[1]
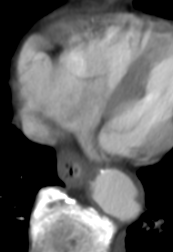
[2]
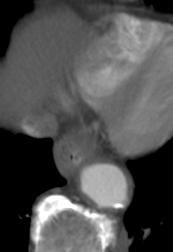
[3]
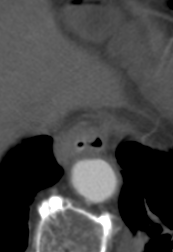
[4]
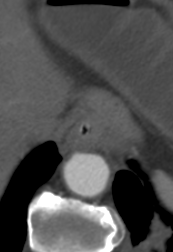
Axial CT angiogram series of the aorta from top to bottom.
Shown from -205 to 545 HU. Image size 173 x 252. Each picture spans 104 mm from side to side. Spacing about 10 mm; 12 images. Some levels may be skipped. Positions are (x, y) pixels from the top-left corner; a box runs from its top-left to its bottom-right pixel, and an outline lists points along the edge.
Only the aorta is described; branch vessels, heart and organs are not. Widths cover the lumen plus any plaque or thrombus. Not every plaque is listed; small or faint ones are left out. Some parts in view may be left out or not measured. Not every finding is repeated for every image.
Image 1. Descending aorta outline (105, 168) (122, 169) (129, 172) (138, 181) (140, 187) (139, 210) (134, 217) (126, 220) (110, 217) (100, 212) (91, 203) (89, 198) (89, 182) (100, 169): no aneurysm, dissection or stenosis, short axis about 30 mm (oblique cut). Non-calcified plaque or thrombus: (137, 186), on the left anterior side.
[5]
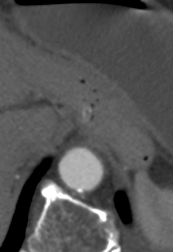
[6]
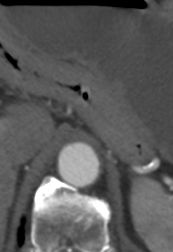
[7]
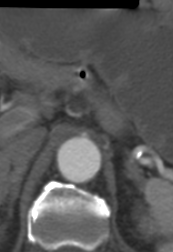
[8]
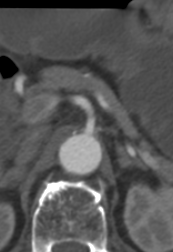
Image 6. Aorta outline (76, 142) (88, 145) (98, 159) (98, 174) (90, 183) (82, 187) (73, 187) (65, 183) (59, 172) (59, 154) (61, 150) (66, 145): no aneurysm, dissection or stenosis, measuring 28 by 24 mm.
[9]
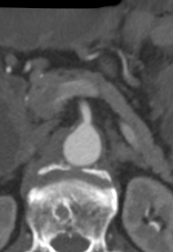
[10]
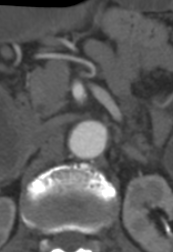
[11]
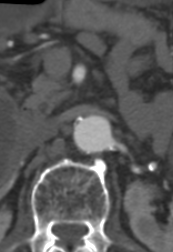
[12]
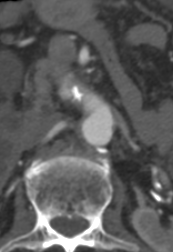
Image 9. Abdominal aorta outline (80, 123) (90, 123) (103, 137) (103, 149) (98, 158) (85, 166) (75, 166) (65, 158) (63, 153) (65, 139): no aneurysm, dissection or stenosis, about 25 mm across.
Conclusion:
Mild dilatation of the aorta, seen from images 2 to 8. No dissection or stenosis on these images. Atherosclerosis, with calcified plaque and non-calcified plaque or thrombus.